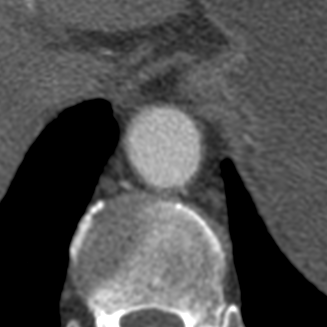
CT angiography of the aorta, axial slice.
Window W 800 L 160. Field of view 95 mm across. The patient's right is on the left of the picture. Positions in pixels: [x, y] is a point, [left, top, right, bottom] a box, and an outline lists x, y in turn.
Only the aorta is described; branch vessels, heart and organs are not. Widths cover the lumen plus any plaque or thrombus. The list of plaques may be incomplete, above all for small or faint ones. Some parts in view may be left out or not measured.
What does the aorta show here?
[{"segment": "aorta", "location": "[125, 100, 213, 189]", "finding": "not aneurysmal, dissected or narrowed", "size": "26 x 26 mm", "patent lumen": "outline [154, 108, 181, 112, 197, 133, 197, 166, 183, 184, 152, 184, 131, 160, 129, 135, 138, 117]", "non-calcified plaque or thrombus": "outline [160, 100, 178, 100, 194, 107, 211, 128, 211, 161, 194, 182, 188, 180, 200, 157, 198, 133, 181, 111, 158, 109], on the left anterior side"}]